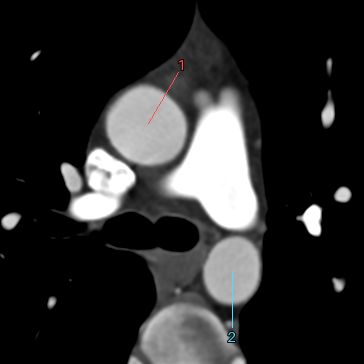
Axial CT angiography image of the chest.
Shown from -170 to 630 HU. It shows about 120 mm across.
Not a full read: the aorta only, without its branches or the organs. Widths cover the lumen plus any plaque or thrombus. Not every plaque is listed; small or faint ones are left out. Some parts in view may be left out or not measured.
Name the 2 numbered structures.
1. Patent lumen of the ascending aorta.
2. Patent lumen of the descending thoracic aorta.
Normal aorta here.